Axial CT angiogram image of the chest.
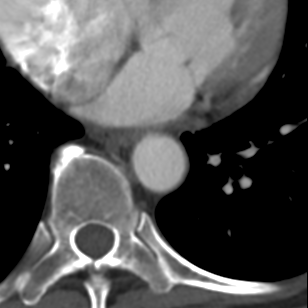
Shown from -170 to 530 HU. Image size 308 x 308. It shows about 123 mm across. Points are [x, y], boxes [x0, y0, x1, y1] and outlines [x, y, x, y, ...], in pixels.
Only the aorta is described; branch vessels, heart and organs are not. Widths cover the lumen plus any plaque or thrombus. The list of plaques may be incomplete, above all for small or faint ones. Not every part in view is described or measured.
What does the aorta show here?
[{"segment": "descending aorta", "location": "[133, 134, 184, 190]", "finding": "unremarkable", "size": "measuring 23 by 20 mm"}]